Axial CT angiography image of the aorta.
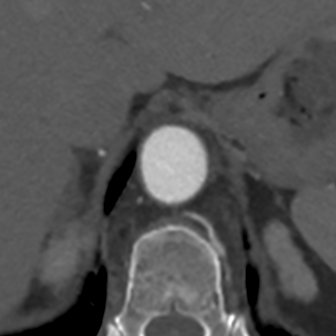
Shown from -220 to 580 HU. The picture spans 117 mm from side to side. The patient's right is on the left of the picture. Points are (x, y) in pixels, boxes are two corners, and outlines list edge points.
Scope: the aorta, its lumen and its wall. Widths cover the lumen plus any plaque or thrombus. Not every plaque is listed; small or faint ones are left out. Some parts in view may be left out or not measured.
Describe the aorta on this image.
Aorta outline (166, 128) (188, 132) (196, 140) (204, 160) (202, 180) (196, 188) (189, 195) (173, 200) (156, 196) (149, 189) (143, 171) (147, 142): single lumen, without aneurysm or stenosis, 26 x 22 mm.